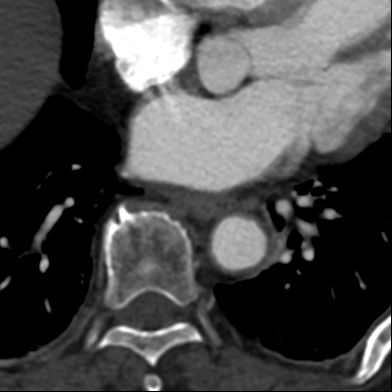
Axial CT angiography image of the chest.
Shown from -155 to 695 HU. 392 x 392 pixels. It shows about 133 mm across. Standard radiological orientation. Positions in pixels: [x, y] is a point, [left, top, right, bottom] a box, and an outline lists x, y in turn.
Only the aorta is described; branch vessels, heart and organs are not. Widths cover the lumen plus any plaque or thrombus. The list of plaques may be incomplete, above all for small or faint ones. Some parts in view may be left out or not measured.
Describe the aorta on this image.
Descending aorta outline [228, 216, 254, 218, 259, 223, 266, 238, 266, 249, 253, 266, 224, 268, 214, 258, 212, 234]: not aneurysmal, dissected or narrowed, 19 x 18 mm.